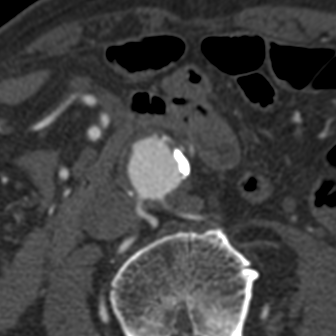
Transverse CT angiography image through the abdomen.
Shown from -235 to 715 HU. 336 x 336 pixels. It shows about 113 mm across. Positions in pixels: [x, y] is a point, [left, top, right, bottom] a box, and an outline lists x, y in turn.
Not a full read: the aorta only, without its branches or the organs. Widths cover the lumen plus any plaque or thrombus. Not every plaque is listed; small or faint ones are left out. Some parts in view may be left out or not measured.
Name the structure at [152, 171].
Patent lumen of the abdominal aorta.
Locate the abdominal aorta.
[128, 137, 187, 198].
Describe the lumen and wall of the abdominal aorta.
Patent lumen: about 390 HU. Wall calcification: [183, 167], on the left side.
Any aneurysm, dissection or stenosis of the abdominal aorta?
Not aneurysmal, dissected or narrowed.
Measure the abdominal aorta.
Measuring 21 by 19 mm.